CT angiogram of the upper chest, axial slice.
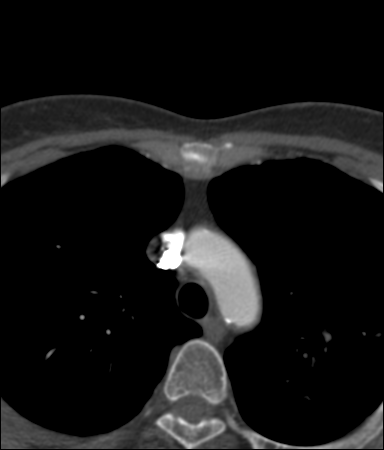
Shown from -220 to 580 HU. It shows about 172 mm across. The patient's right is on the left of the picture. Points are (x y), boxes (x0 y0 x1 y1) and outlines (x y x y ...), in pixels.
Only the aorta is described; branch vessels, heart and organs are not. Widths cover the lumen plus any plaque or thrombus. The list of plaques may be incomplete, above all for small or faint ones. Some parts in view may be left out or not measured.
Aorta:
Aortic arch outline (195 230 208 230 220 236 229 242 245 261 257 296 257 311 248 324 228 324 221 317 221 308 213 285 196 267 185 260 185 241): single lumen, without aneurysm or stenosis, cut lengthwise, about 18 mm wide. Wall calcification: (228 320).
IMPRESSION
No aneurysm, dissection or stenosis here. Atherosclerosis, with calcified plaque.